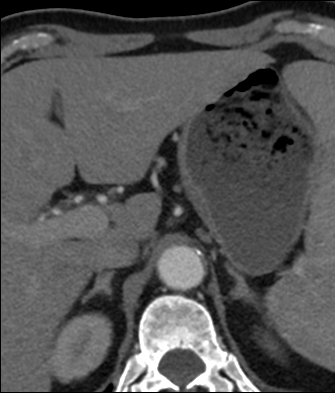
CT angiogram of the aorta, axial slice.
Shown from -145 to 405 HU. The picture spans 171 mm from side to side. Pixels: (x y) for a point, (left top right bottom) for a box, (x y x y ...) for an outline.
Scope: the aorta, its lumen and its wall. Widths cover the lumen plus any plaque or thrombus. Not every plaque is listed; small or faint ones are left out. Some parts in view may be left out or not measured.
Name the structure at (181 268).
Lumen of the aorta.
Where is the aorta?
Outline (174 248 199 249 205 255 207 272 202 281 188 287 173 286 165 281 161 275 160 261 168 250).
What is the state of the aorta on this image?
Single lumen, without aneurysm or stenosis.
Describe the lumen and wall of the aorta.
Lumen: about 210 HU. Non-calcified wall material: outline (201 257 206 259 207 265 206 277 202 280 200 278 203 267 199 261), on the left side. Calcified plaque: (198 252), along the left anterior wall.
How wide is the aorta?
25 x 20 mm.